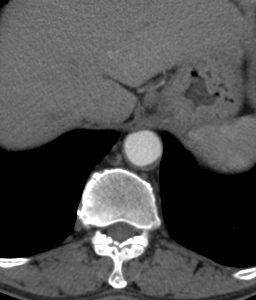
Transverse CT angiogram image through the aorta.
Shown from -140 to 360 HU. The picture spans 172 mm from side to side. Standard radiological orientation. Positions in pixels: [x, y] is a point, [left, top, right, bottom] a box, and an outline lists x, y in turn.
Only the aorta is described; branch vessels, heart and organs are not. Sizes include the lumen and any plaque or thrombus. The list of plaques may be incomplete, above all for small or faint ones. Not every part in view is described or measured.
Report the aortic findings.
Aorta [125, 131, 160, 170]: no aneurysm, dissection or stenosis, 27 x 24 mm. Lumen: about 230 HU. Non-calcified plaque or thrombus: [147, 167], on the posterior side.